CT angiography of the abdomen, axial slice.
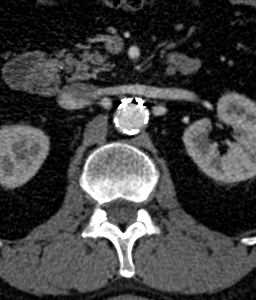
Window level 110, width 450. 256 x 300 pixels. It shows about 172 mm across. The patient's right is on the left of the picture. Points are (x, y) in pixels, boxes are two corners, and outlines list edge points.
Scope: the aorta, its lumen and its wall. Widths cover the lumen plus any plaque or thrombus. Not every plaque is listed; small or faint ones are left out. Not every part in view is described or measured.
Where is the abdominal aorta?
(117, 104)-(144, 128).
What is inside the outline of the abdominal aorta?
Patent lumen: about 210 HU. Bright stent struts ring the lumen.
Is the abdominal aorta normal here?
No aneurysm, dissection or stenosis.
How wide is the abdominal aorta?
Diameter about 18 mm.